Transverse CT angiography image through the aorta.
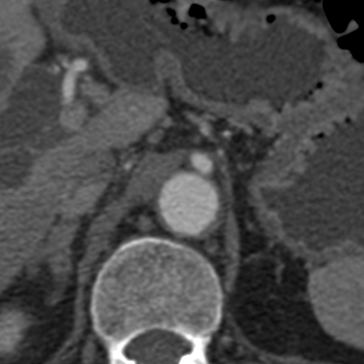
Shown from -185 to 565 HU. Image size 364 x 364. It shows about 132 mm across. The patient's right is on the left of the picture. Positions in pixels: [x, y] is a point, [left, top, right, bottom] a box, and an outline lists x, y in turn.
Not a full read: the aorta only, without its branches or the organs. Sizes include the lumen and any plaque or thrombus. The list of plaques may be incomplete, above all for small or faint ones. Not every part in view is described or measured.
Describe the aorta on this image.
Aorta: outline [178, 175, 195, 175, 218, 188, 224, 200, 224, 214, 212, 232, 201, 237, 186, 237, 176, 232, 162, 215, 162, 189]
- finding: not aneurysmal, dissected or narrowed
- size: measuring 25 by 22 mm
- non-calcified wall material: outline [219, 196, 224, 200, 224, 214, 212, 232, 199, 237, 197, 233, 214, 218], along the left posterior wall